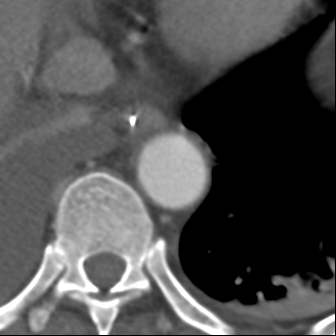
Transverse CT angiogram image through the aorta.
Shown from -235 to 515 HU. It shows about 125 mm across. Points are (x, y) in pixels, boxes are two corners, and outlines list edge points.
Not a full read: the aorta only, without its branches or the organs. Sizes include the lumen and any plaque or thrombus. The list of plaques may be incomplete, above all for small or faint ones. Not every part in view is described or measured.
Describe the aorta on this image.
Aorta (138, 135)-(206, 207): no aneurysm, dissection or stenosis, about 26 mm across. Lumen: near 300 HU.